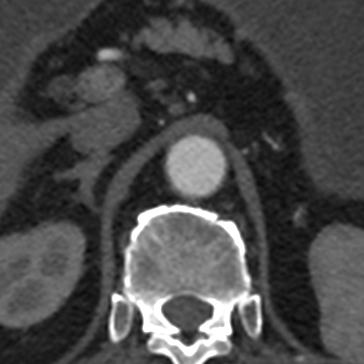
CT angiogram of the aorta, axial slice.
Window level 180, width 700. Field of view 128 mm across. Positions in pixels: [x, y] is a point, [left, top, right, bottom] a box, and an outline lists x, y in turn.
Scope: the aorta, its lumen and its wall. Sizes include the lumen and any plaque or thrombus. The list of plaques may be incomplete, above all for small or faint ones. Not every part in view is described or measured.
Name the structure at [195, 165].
Lumen of the aorta.
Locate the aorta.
[170, 138, 222, 192].
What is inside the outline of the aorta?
Lumen: near 300 HU.
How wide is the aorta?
Diameter about 19 mm.
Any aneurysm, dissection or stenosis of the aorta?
Not aneurysmal, dissected or narrowed.